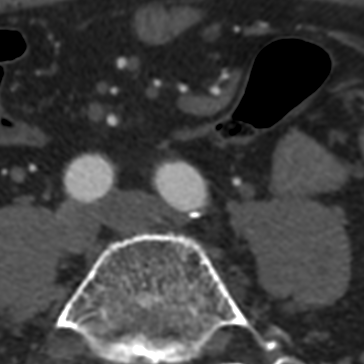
Transverse CT angiography image through the lower abdomen.
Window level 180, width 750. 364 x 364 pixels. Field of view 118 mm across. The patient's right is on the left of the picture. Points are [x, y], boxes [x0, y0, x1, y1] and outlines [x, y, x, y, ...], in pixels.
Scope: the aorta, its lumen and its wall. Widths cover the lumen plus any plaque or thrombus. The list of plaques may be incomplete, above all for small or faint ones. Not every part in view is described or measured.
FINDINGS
Left iliac artery [166, 177]: no dissection or stenosis seen.
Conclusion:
No dissection or stenosis here.